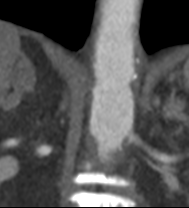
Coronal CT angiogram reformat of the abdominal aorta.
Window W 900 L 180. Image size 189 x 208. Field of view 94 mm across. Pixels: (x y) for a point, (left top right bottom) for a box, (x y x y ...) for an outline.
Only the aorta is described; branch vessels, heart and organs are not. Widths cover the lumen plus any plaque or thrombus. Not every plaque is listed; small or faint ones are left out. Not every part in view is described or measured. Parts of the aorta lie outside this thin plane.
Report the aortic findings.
Aorta from the descending thoracic part to the abdominal part: (87 0 139 168)
- finding: single lumen, without aneurysm or stenosis
- size: cut off-center by this plane
- non-calcified plaque or thrombus: (105 160); (124 141)